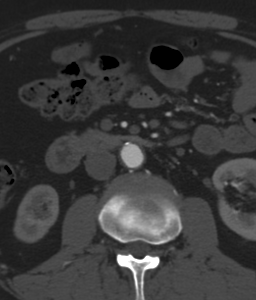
CT angiography of the abdomen, axial slice.
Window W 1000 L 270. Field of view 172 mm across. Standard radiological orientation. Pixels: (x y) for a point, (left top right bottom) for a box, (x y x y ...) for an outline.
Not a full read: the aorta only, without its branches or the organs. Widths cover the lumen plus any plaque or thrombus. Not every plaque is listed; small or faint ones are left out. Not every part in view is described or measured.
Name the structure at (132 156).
Contrast-filled lumen of the abdominal aorta.
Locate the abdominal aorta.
Outline (127 141 131 141 138 145 144 153 143 162 133 169 125 167 119 159 120 150).
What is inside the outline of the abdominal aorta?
Contrast-filled lumen: outline (130 143 137 145 143 155 142 162 137 167 128 167 120 154 123 146). Calcified plaque: (127 144), on the anterior side.
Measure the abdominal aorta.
About 18 mm across.
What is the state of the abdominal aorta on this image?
Not aneurysmal, dissected or narrowed.